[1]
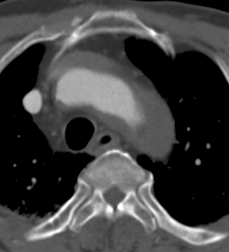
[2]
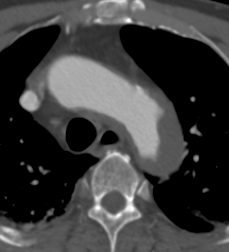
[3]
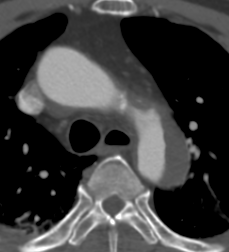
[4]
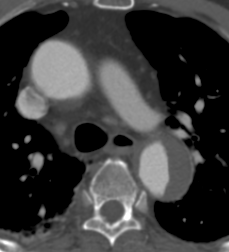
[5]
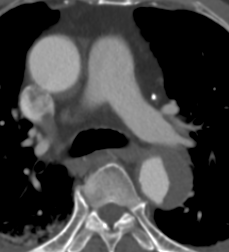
Axial CT angiogram series of the aorta from top to bottom.
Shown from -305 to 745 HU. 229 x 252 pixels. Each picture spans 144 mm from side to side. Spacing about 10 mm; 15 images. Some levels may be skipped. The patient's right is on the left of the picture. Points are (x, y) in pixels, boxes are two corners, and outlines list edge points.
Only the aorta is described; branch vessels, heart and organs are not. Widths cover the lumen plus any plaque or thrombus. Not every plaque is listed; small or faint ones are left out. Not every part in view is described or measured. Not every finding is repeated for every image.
Image 1. Aortic arch outline (73, 68) (83, 68) (117, 79) (135, 78) (151, 88) (164, 101) (171, 116) (175, 132) (175, 142) (171, 149) (161, 156) (149, 156) (85, 108) (67, 110) (60, 106) (53, 96) (53, 85) (61, 74): wall partly thickened by non-enhancing material, seen along its length, about 34 mm in width. Patent lumen: (96, 90). Wall thickening: (154, 135).
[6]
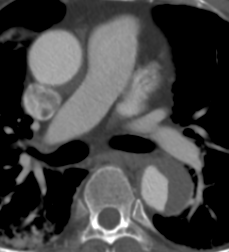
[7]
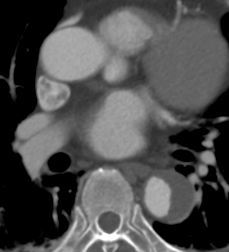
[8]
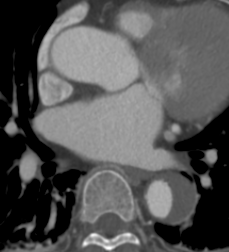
Image 6. Ascending aorta outline (55, 31) (62, 31) (71, 35) (77, 41) (81, 50) (79, 68) (82, 74) (82, 80) (79, 86) (69, 93) (64, 93) (51, 84) (40, 83) (36, 79) (30, 65) (30, 52) (34, 43) (43, 34): no dissection or stenosis seen; the true width is hard to judge on this cut, about 33 mm wide, cut at a slant. Non-calcified plaque or thrombus: (72, 84), on the left posterior side. Descending aorta outline (157, 158) (171, 158) (176, 160) (189, 173) (190, 191) (188, 198) (175, 211) (159, 211) (139, 195) (137, 188) (138, 174) (141, 168): non-enhancing thickening of the wall that narrows the lumen, diameter about 34 mm. Patent lumen: (154, 188), on the right side, 40% of the cross-section. Wall thickening: (178, 182), on the left side.
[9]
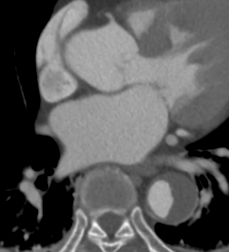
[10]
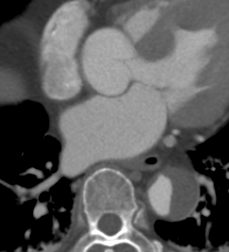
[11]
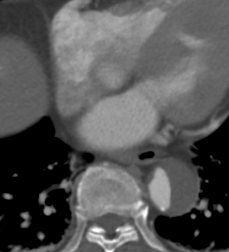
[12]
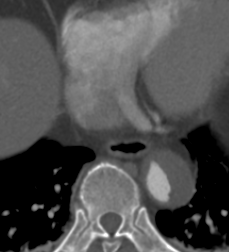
Image 9. Descending aorta outline (167, 171) (183, 174) (193, 184) (196, 194) (193, 209) (183, 219) (174, 222) (162, 221) (153, 216) (148, 210) (145, 200) (146, 189) (151, 180) (158, 174): non-enhancing wall thickening beside a narrowed lumen, about 32 mm across. Patent lumen: (160, 197), on the right side, taking 35% of the vessel's area. Wall thickening: (183, 196), nearly circumferential.
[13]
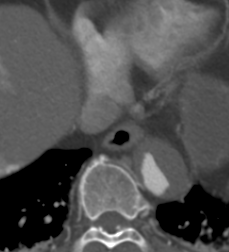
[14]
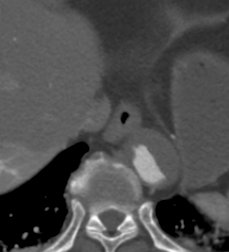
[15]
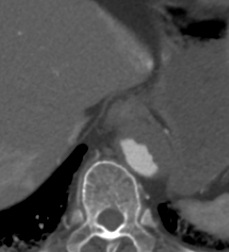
Image 14. Aorta outline (141, 129) (150, 129) (158, 132) (178, 152) (178, 174) (166, 186) (154, 187) (144, 182) (133, 170) (125, 155) (125, 145) (129, 137): non-enhancing wall thickening beside a narrowed lumen, short axis about 30 mm (oblique cut). Patent lumen: (146, 166), on the right posterior side, taking 30% of the vessel's area. Wall thickening: (166, 156), nearly circumferential.
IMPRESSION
Non-enhancing wall thickening of the aortic arch and descending aorta, seen from images 1 to 15. Calcified and non-calcified wall material.